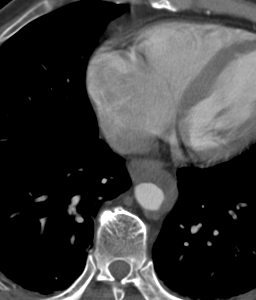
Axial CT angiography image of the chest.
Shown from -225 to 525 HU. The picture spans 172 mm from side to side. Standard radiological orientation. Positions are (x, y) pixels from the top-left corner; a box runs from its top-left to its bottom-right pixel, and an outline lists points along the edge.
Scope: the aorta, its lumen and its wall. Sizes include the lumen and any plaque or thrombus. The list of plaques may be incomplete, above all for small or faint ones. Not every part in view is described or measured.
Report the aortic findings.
Descending aorta (135, 170)-(177, 215): non-enhancing thickening of the wall that narrows the lumen, diameter about 30 mm. Contrast-filled lumen: (149, 196), on the right posterior side, 40% of the cross-section. Wall thickening: (163, 181), near 40 HU.